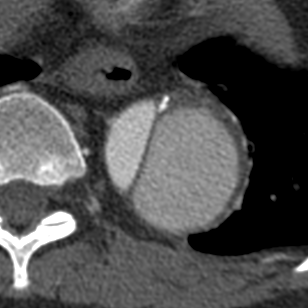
Axial CT angiography image of the chest.
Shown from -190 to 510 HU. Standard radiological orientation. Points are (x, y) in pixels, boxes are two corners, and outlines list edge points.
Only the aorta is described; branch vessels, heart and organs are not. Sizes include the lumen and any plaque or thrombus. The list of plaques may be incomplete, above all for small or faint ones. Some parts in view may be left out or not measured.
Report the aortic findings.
Descending thoracic aorta: (106, 93)-(236, 232)
- finding: dissection, with two lumens
- true lumen: outline (141, 100) (153, 100) (158, 108) (153, 114) (154, 133) (149, 144) (142, 146) (142, 158) (132, 184) (120, 191) (108, 172) (106, 142) (120, 114), on the right anterior side, about 300 HU
- false lumen: (200, 185), on the left posterior side, about 200 HU
- wall calcification: (166, 99), on the anterior side